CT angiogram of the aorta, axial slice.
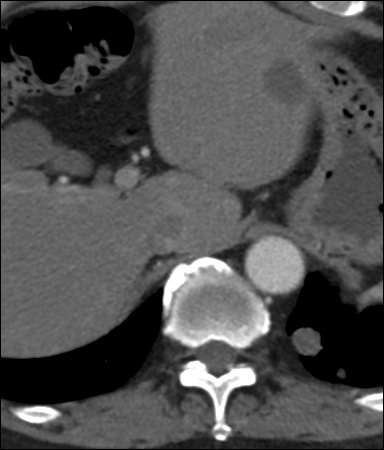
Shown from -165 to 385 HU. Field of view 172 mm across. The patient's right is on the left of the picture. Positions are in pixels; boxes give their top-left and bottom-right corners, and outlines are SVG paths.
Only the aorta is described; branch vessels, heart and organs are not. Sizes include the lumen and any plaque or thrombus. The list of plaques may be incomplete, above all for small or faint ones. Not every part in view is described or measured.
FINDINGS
Aorta x1=248 y1=239 x2=300 y2=291: single lumen, without aneurysm or stenosis, about 24 mm across.
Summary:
No aneurysm, dissection or stenosis here.